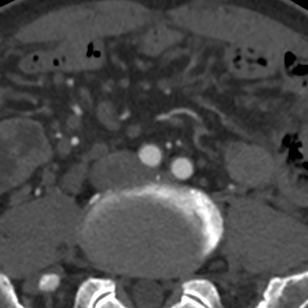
Transverse CT angiogram image through the lower abdomen.
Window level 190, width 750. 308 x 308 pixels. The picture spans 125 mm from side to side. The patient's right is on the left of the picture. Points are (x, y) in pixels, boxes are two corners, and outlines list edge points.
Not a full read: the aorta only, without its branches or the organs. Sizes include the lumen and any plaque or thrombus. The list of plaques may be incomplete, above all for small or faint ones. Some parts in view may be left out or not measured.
FINDINGS
Right iliac artery outline (144, 145) (154, 145) (161, 151) (161, 158) (156, 165) (147, 165) (140, 159) (140, 149): single lumen, without aneurysm or stenosis, diameter about 9 mm.
Left iliac artery outline (177, 158) (186, 158) (191, 163) (191, 173) (186, 178) (176, 177) (172, 173) (172, 163): single lumen, without aneurysm or stenosis, about 8 mm across.
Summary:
No aneurysm, dissection or stenosis here.